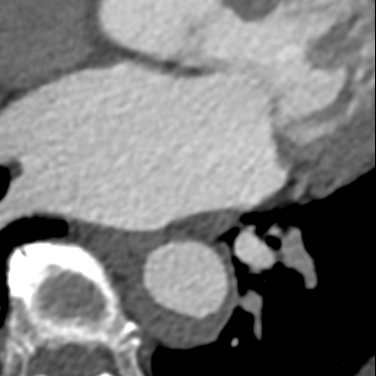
Transverse CT angiogram image through the chest.
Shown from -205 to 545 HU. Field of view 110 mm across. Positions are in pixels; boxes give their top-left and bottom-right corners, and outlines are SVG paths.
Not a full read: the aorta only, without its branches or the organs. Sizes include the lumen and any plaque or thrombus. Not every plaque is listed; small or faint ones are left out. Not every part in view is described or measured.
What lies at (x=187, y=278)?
Lumen of the descending thoracic aorta.
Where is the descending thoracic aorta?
x1=132 y1=243 x2=232 y2=343.
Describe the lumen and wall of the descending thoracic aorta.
Lumen: (x=187, y=278), along the anterior wall, about 320 HU. Non-calcified wall material: (x=181, y=328), on the posterior side.
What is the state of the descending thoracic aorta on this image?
No aneurysm, dissection or stenosis.
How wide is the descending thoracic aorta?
Diameter about 30 mm.